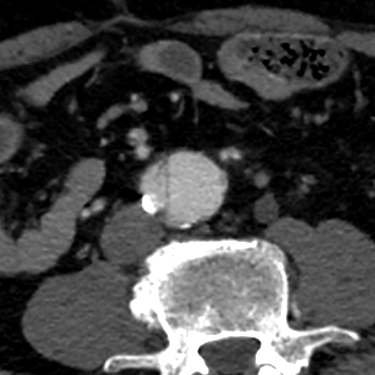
Axial CT angiography image of the abdomen.
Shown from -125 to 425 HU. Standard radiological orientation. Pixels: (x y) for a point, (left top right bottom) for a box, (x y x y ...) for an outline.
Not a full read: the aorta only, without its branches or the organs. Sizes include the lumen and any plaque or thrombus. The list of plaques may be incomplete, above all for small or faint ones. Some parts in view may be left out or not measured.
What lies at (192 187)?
False lumen of the abdominal aorta.
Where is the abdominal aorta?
(140 151 227 229).
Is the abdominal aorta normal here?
Dissection.
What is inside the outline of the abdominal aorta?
True lumen: (150 183), on the right side. False lumen: outline (178 151 206 156 225 173 227 180 218 209 206 219 184 222 181 227 165 223 166 212 161 198 161 164), about 250 HU. Wall calcification: (147 206), along the right posterior wall; (186 225), along the posterior wall.